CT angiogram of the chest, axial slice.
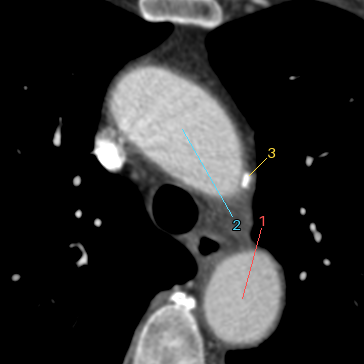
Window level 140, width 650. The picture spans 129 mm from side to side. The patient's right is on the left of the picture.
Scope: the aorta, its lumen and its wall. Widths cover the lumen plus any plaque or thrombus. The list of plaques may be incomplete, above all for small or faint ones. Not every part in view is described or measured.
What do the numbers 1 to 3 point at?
1. Contrast-filled lumen of the descending aorta.
2. Contrast-filled lumen of the ascending aorta.
3. Calcified plaque in the ascending aorta.
No aneurysm, dissection or stenosis here. Atherosclerosis, with calcified plaque.